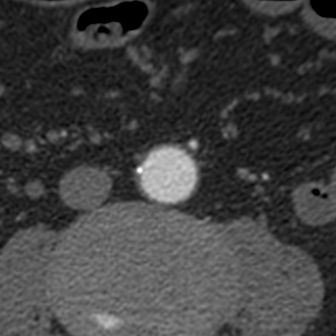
CT angiogram of the abdomen, axial slice.
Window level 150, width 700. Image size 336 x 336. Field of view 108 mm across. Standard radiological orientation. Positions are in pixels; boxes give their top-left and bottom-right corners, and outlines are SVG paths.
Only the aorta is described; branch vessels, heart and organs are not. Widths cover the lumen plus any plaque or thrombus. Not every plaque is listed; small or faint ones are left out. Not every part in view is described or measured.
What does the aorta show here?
Abdominal aorta outline M158 149L184 151L195 166L192 189L175 202H160L141 185L139 166Z: not aneurysmal, dissected or narrowed, diameter about 18 mm. Contrast-filled lumen: near 300 HU. Wall calcification: (x=139, y=170), along the right wall.